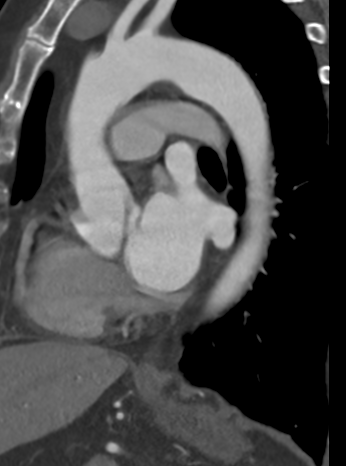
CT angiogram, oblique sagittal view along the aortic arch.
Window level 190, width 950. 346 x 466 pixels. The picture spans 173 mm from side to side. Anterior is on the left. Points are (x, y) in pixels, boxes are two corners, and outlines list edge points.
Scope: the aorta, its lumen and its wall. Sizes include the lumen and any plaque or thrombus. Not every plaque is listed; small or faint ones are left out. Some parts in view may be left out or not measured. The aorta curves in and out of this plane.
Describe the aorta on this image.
[{"segment": "aorta from the ascending part to the descending thoracic part", "location": "outline (153, 28) (159, 37) (192, 42) (232, 61) (252, 86) (265, 120) (267, 201) (259, 256) (239, 291) (219, 307) (211, 308) (211, 296) (252, 231) (252, 199) (240, 146) (210, 104) (163, 78) (118, 106) (105, 123) (105, 151) (137, 205) (81, 206) (74, 184) (69, 114) (84, 64) (109, 39)", "finding": "no aneurysm, dissection or stenosis", "size": "greatest width here about 28 mm"}]